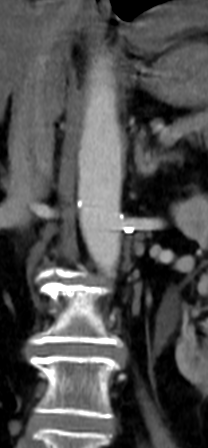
Coronal CT angiogram reformat of the abdominal aorta.
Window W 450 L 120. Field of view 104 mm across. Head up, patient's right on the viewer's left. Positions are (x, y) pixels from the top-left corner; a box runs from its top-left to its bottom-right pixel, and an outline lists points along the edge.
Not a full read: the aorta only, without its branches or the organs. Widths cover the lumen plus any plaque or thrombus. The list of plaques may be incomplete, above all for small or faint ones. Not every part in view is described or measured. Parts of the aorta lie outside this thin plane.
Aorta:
Aorta from the diaphragm to the abdominal part (77, 58)-(128, 272): single lumen, without aneurysm or stenosis, greatest width here about 22 mm. Non-calcified wall material: (123, 138). Wall calcification: (79, 203); (121, 216).
Summary:
No aneurysm, dissection or stenosis here. Atherosclerosis, with calcified and non-calcified wall material.